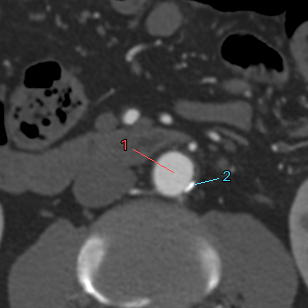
Axial CT angiography image of the abdomen.
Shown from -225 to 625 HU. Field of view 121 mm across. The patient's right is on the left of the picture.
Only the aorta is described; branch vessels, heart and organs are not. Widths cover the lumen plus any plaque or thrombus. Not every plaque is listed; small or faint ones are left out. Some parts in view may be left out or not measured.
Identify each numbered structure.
1. Lumen of the abdominal aorta.
2. Calcified plaque in the abdominal aorta.
No aneurysm, dissection or stenosis here. Atherosclerosis, with calcified plaque.